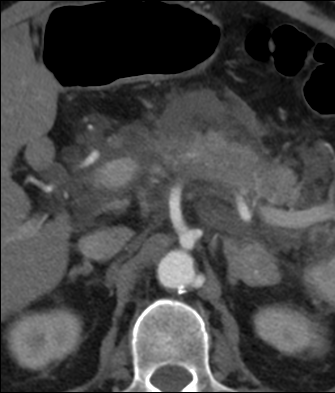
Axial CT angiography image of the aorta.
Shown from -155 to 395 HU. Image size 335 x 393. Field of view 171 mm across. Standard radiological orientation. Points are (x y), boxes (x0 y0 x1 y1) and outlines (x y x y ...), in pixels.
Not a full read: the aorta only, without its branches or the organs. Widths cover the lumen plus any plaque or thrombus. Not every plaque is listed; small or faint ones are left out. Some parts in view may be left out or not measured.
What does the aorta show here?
Aorta (160 252 198 292): not aneurysmal, dissected or narrowed, diameter about 20 mm. Patent lumen: near 260 HU. Non-calcified plaque or thrombus: (195 266), on the left anterior side. Calcified plaque: (180 291), on the posterior side.